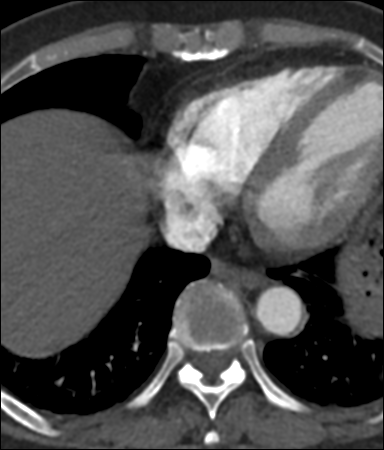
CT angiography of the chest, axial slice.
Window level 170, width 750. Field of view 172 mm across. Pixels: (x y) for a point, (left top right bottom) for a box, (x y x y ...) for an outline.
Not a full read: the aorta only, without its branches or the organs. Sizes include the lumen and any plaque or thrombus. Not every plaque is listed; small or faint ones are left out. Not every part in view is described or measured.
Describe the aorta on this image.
Descending aorta outline (272 288 287 288 299 300 299 320 287 333 267 329 258 318 260 298): unremarkable, about 20 mm across.